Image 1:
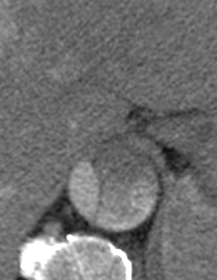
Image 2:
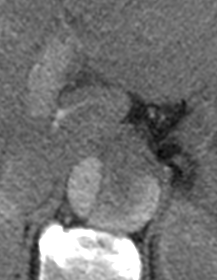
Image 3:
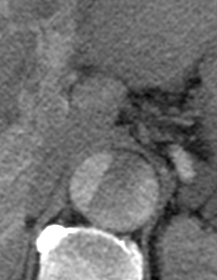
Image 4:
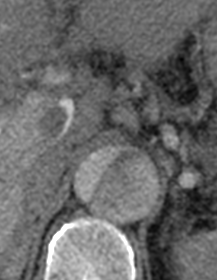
CT angiography of the aorta, axial stack going downward.
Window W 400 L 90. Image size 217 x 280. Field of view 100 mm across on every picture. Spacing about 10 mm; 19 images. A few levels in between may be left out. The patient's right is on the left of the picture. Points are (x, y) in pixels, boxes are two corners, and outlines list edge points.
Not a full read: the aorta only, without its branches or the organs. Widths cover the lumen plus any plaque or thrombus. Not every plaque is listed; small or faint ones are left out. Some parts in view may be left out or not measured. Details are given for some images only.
Image 4. Aorta (75, 146)-(159, 221): dissected and aneurysmal, measuring 39 by 34 mm. True lumen: (84, 177), on the right anterior side. False lumen: (102, 193), on the right posterior side; (150, 186), along the left posterior wall.
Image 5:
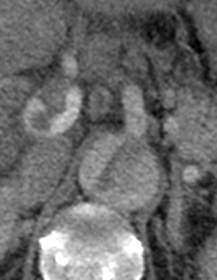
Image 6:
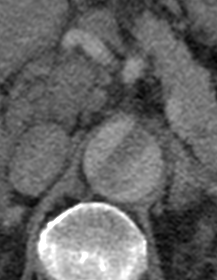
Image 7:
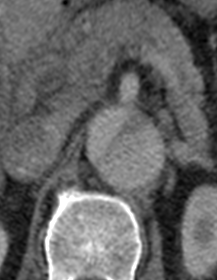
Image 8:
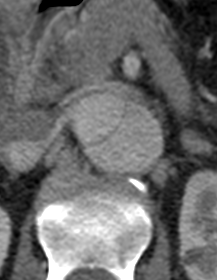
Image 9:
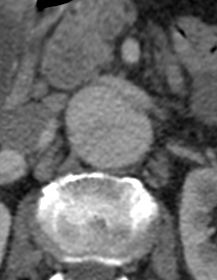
Image 6. Aorta (85, 120)-(160, 200): aneurysm with dissection, about 36 mm across. True lumen: (115, 132), along the right anterior wall. False lumen: (139, 186), along the left posterior wall, near 120 HU.
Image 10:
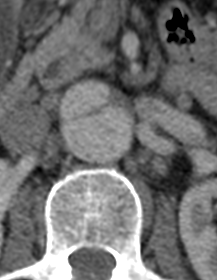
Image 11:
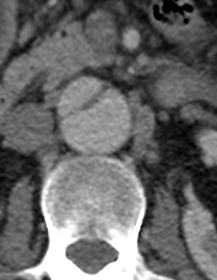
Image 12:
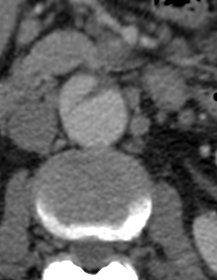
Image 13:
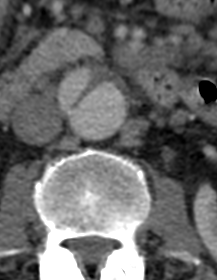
Image 11. Abdominal aorta (58, 79)-(129, 152): dissection, diameter about 34 mm. True lumen: (77, 94), on the right anterior side. False lumen: (80, 131), on the right posterior side, near 130 HU.
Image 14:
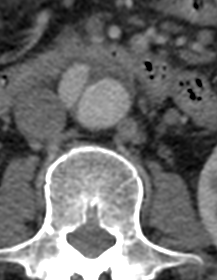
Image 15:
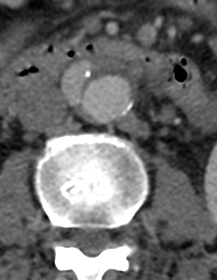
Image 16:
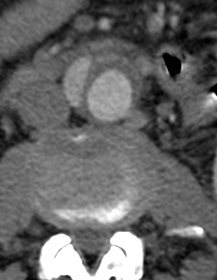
Image 14. Abdominal aorta (59, 64)-(129, 126): dissected, with a true and a false lumen, measuring 34 by 27 mm. True lumen: (71, 83), along the right anterior wall. False lumen: (102, 106), on the left posterior side, about 140 HU. Non-calcified wall material: (97, 76), along the left anterior wall.
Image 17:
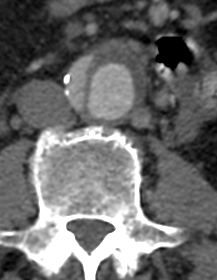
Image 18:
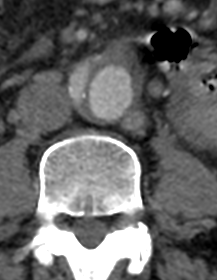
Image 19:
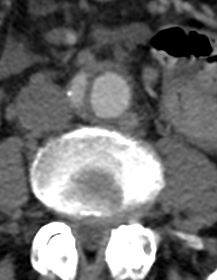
Image 19. Abdominal aorta (68, 64)-(129, 117): dissection, with two lumens, measuring 29 by 25 mm. True lumen: (78, 87), on the right side. False lumen: (111, 99), along the left posterior wall, about 150 HU.
Conclusion:
Aneurysm of the aorta, seen from images 1 to 7, widest on image 2 (short axis about 37 mm). Dissection of the aorta, seen from images 1 to 19, widest on image 2 (short axis about 37 mm). Aortic wall calcification.